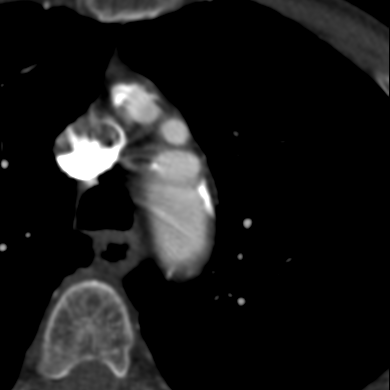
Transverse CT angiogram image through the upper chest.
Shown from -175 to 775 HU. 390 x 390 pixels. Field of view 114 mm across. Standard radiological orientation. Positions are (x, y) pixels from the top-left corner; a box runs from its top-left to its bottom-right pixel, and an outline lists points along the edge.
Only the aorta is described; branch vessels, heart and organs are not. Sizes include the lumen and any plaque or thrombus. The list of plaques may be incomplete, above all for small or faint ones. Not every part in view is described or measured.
FINDINGS
Aortic arch outline (167, 122) (177, 122) (198, 152) (212, 199) (212, 219) (203, 230) (203, 244) (186, 259) (172, 259) (164, 251) (158, 217) (151, 208) (155, 175) (148, 168) (148, 151) (162, 137) (162, 127): single lumen, without aneurysm or stenosis, seen along its length, about 17 mm in width. Lumen: outline (167, 122) (177, 122) (182, 127) (182, 134) (175, 139) (191, 155) (192, 177) (184, 185) (204, 216) (203, 244) (186, 259) (172, 259) (164, 251) (158, 234) (160, 219) (151, 208) (151, 187) (160, 180) (148, 168) (148, 151) (164, 139) (162, 127), about 430 HU. Wall calcification: (202, 191).
Summary:
No aneurysm, dissection or stenosis here. Atherosclerosis, with calcified plaque.